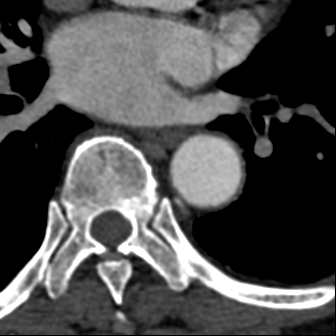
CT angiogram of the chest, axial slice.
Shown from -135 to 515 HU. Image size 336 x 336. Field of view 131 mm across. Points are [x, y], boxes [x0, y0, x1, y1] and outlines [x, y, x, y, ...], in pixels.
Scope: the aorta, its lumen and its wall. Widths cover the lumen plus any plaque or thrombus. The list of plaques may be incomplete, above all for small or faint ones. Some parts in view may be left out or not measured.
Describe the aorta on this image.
[{"segment": "descending aorta", "location": "[171, 135, 241, 206]", "finding": "single lumen, without aneurysm or stenosis", "size": "29 x 28 mm"}]